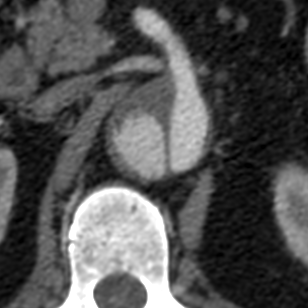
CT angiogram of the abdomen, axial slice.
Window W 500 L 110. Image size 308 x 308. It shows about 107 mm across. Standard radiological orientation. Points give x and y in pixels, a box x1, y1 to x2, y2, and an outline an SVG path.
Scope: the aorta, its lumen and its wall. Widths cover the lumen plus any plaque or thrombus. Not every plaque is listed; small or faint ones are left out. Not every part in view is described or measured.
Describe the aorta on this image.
Abdominal aorta x1=108 y1=85 x2=207 y2=178: dissected, with a true and a false lumen, 35 x 33 mm. True lumen: (x=188, y=127), along the left wall, near 220 HU. False lumen: outline M144 115L152 116L163 133L165 166L159 176L153 172L145 176L134 169L114 141L127 119Z, on the right posterior side, about 190 HU. Non-calcified wall material: (x=119, y=156), on the right posterior side; outline M143 85H167L175 89L169 133L164 134L156 119L146 113L127 118L120 130H109L108 120L114 106L129 91Z, on the right anterior side; (x=168, y=172), on the posterior side.